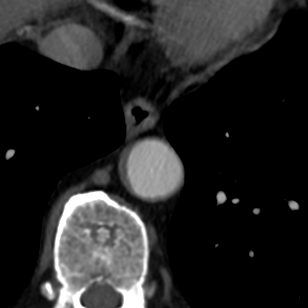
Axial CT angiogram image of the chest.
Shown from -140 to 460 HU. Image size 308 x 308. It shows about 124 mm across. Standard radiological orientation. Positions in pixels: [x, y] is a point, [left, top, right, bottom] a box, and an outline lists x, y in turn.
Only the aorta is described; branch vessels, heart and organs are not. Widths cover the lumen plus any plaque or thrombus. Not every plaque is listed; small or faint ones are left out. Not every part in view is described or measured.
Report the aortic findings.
Descending aorta [120, 140, 181, 197]: not aneurysmal, dissected or narrowed, diameter about 24 mm. Non-calcified wall material: [123, 167], on the right side, near 40 HU.